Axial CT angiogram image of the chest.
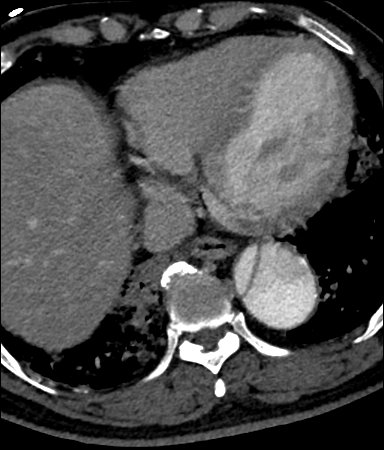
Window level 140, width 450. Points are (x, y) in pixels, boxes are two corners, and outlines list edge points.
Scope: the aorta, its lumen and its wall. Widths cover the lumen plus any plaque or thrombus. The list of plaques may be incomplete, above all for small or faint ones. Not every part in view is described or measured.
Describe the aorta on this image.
Descending aorta (234, 236)-(317, 329): dissected, with a true and a false lumen. True lumen: outline (254, 243) (257, 245) (258, 254) (243, 289) (239, 293) (234, 281) (234, 267) (239, 261) (240, 254), on the right anterior side, near 240 HU. False lumen: (269, 288), about 250 HU.